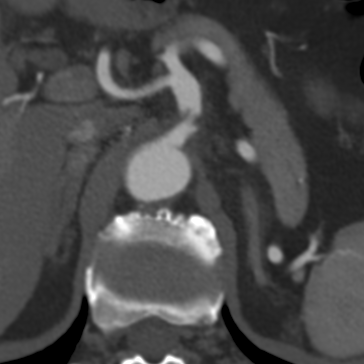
CT angiography of the aorta, axial slice.
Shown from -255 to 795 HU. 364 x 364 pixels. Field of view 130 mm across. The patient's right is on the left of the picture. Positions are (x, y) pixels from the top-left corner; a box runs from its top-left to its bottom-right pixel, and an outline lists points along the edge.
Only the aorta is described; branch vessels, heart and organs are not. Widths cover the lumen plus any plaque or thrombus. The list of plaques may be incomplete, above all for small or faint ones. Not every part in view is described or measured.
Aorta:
Aorta (125, 127)-(190, 200): normal, about 21 mm wide, cut at a slant.
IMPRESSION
Normal aorta here.